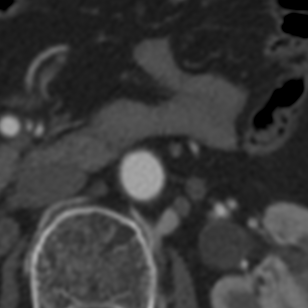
Axial CT angiogram image of the abdomen.
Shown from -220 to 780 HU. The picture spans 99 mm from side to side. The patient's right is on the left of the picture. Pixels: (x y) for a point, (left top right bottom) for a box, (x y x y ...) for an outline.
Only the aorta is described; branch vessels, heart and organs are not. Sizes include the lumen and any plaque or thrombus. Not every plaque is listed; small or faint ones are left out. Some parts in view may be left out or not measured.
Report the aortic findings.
Abdominal aorta: (122 153 161 198)
- finding: not aneurysmal, dissected or narrowed
- size: measuring 15 by 13 mm